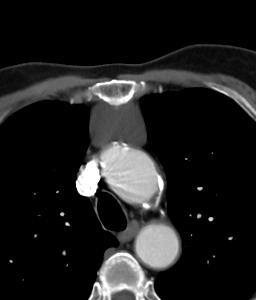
Axial CT angiogram image of the chest.
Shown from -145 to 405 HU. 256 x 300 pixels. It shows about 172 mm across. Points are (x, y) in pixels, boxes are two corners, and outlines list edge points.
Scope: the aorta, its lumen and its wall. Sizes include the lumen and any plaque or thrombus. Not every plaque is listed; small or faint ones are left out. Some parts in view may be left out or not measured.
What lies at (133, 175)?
Patent lumen of the ascending aorta.
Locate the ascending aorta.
Outline (116, 144) (125, 144) (132, 150) (144, 154) (152, 163) (155, 172) (161, 176) (162, 189) (158, 199) (153, 201) (148, 207) (144, 207) (137, 201) (116, 192) (103, 174) (101, 158) (109, 148).
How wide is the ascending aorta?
Short axis about 31 mm (oblique cut).
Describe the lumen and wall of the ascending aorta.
Patent lumen: near 280 HU. Calcified plaque: (102, 164), on the right side; (145, 205), on the left posterior side; (161, 184), on the left side.
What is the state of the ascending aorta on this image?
No aneurysm, dissection or stenosis.
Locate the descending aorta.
Outline (157, 226) (168, 228) (177, 242) (177, 250) (173, 258) (162, 266) (151, 265) (144, 261) (137, 251) (137, 240) (141, 233) (147, 228).
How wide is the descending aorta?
Diameter about 27 mm.
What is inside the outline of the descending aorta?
Patent lumen: near 260 HU.
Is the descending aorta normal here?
No aneurysm, dissection or stenosis.